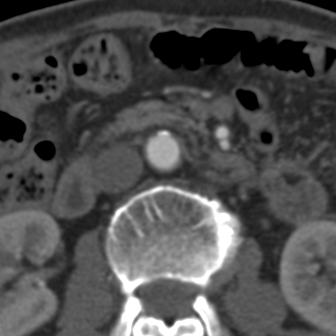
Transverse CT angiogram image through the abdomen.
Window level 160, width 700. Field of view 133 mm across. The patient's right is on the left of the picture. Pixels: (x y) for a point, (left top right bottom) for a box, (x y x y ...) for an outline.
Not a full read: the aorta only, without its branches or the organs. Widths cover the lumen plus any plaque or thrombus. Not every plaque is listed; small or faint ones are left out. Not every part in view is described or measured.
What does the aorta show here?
Abdominal aorta: (148 131 177 167)
- finding: not aneurysmal, dissected or narrowed
- size: measuring 15 by 12 mm